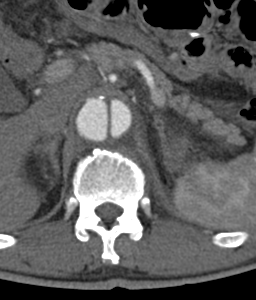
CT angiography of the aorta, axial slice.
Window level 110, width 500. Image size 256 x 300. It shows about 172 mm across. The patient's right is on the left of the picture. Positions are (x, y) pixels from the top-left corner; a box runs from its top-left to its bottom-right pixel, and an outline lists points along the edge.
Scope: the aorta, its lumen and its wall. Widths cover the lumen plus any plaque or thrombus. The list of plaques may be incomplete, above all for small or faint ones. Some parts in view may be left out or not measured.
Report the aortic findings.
Aorta outline (99, 95) (109, 95) (118, 99) (129, 110) (130, 114) (130, 122) (125, 134) (118, 141) (109, 145) (96, 144) (78, 130) (77, 118) (79, 112) (89, 99): dissection, measuring 36 by 34 mm. True lumen: (120, 118), on the left side. False lumen: outline (89, 99) (101, 99) (106, 106) (106, 136) (101, 140) (88, 138) (78, 130) (77, 118) (79, 112), along the right wall, about 240 HU. Non-calcified plaque or thrombus: outline (105, 95) (115, 98) (110, 101) (111, 135) (115, 137) (124, 131) (125, 134) (112, 144) (99, 145) (89, 140) (101, 141) (107, 136) (107, 105) (103, 99), on the left posterior side, about 50 HU.